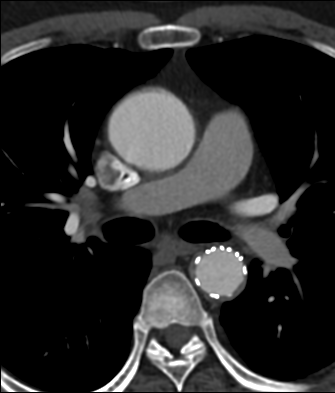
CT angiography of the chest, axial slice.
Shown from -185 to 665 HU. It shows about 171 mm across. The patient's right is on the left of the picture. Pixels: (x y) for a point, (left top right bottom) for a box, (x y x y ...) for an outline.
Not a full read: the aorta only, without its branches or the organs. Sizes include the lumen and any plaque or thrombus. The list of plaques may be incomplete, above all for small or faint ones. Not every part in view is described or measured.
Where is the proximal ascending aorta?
(109 92 193 169).
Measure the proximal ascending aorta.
Diameter about 42 mm.
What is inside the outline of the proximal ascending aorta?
Contrast-filled lumen: near 350 HU.
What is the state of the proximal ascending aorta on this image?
Wider than usual; no dissection or stenosis.
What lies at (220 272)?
Contrast-filled lumen of the descending thoracic aorta.
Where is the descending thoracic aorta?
(195 248 243 295).
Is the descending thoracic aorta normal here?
Single lumen, without aneurysm or stenosis.
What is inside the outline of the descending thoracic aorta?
Contrast-filled lumen: about 340 HU. A stent is in place; its struts show as bright spots around the lumen.
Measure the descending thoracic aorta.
About 24 mm across.